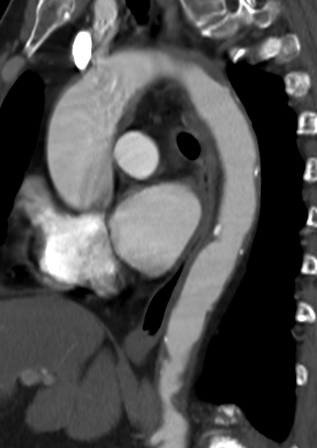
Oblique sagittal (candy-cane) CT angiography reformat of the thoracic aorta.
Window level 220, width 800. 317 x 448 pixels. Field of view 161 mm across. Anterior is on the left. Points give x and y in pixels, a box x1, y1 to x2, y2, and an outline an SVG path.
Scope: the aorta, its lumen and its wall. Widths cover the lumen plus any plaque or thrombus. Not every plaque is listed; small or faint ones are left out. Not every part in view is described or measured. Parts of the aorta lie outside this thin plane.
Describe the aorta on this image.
[{"segment": "aorta from the ascending part to the diaphragm", "location": "x1=47 y1=47 x2=259 y2=447", "finding": "no aneurysm, dissection or stenosis", "size": "up to about 33 mm wide on this picture", "non-calcified plaque or thrombus": "(x=164, y=354); outline M200 337L202 339L196 348V357L192 374L189 376L182 415L174 407L171 398L181 388V376L187 364L189 351Z; outline M176 47H182L185 52H196L207 59L209 65L221 74L227 83L222 85L197 63L177 61L165 51Z", "calcified plaque": "(x=217, y=229)"}]